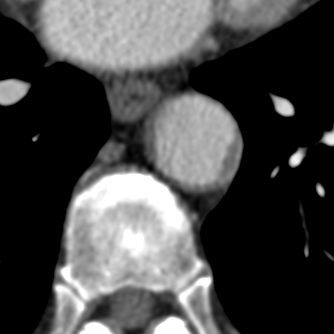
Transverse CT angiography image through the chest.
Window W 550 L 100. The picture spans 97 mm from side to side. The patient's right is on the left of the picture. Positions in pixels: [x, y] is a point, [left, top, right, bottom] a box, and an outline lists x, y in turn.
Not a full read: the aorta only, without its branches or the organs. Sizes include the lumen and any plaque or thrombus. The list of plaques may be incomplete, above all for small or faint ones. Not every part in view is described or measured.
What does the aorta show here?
Descending aorta outline [184, 96, 200, 96, 221, 108, 237, 133, 235, 159, 218, 183, 190, 185, 174, 178, 153, 159, 151, 117, 162, 101, 177, 101]: not aneurysmal, dissected or narrowed, about 24 mm wide, cut at a slant. Non-calcified wall material: outline [162, 102, 167, 105, 166, 111, 153, 135, 151, 117], on the right anterior side; [229, 159], on the left posterior side.